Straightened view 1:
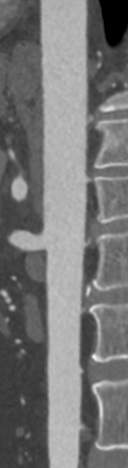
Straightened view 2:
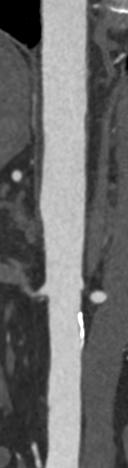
CT angiogram: the aorta straightened along its center line, two perpendicular views.
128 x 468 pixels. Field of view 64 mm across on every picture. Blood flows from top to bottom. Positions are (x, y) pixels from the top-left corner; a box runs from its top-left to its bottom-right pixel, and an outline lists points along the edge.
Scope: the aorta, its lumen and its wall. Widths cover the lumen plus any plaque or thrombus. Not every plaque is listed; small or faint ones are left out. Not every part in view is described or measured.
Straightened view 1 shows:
Aorta from the descending thoracic part to the abdominal part outline (41, 0) (85, 0) (86, 4) (84, 171) (87, 179) (78, 321) (81, 427) (77, 467) (49, 467) (48, 256) (46, 250) (39, 249) (35, 242) (35, 236) (44, 229): not aneurysmal, dissected or narrowed, up to about 22 mm wide on this picture.
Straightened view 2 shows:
Aorta from the descending thoracic part to the abdominal part outline (43, 0) (86, 1) (84, 236) (80, 265) (83, 288) (79, 302) (83, 341) (77, 467) (46, 467) (51, 333) (48, 298) (39, 292) (46, 281) (44, 223) (40, 209) (45, 143) (42, 118): not aneurysmal, dissected or narrowed, up to about 22 mm wide on this picture. Wall calcification: (80, 320).
Summary:
No aneurysm, dissection or stenosis here. Atherosclerosis, with calcified plaque.